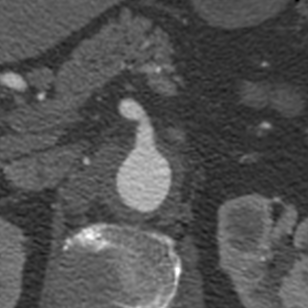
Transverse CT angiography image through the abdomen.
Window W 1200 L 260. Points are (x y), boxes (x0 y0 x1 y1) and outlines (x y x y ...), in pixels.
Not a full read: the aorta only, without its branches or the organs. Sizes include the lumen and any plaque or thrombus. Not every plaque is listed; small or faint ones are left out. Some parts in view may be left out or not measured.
Findings:
Abdominal aorta outline (139 137 150 137 155 151 170 166 174 193 170 204 157 217 145 222 128 222 117 217 104 204 100 176 104 165 117 152 130 148): no dissection or stenosis seen. Patent lumen: outline (139 137 152 139 150 144 155 146 155 151 170 170 167 192 161 202 148 211 129 205 117 185 119 168 136 149), about 460 HU. Non-calcified plaque or thrombus: outline (127 149 129 155 114 164 118 166 118 191 129 206 148 212 162 202 168 187 174 186 170 204 157 217 145 222 122 220 104 204 100 194 104 187 100 185 104 165 117 152), on the right posterior side, about 80 HU.
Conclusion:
No dissection or stenosis here. Non-calcified plaque or thrombus.